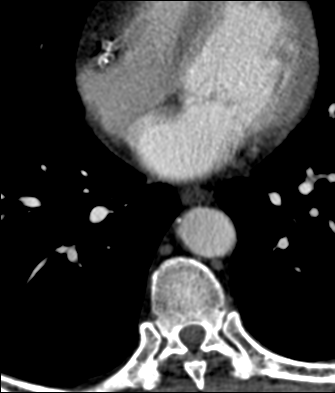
Transverse CT angiogram image through the chest.
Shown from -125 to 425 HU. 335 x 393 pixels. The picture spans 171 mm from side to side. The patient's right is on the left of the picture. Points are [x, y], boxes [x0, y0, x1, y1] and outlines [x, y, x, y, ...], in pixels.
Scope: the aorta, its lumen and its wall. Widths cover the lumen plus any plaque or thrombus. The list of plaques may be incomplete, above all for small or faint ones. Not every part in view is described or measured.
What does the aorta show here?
Descending aorta: outline [197, 208, 207, 208, 219, 212, 232, 227, 233, 239, 222, 254, 205, 256, 182, 245, 174, 235, 174, 224, 177, 219, 185, 212]
- finding: no aneurysm, dissection or stenosis
- size: short axis about 24 mm (oblique cut)
- patent lumen: near 230 HU
- non-calcified plaque or thrombus: [177, 226], on the right side, near 40 HU